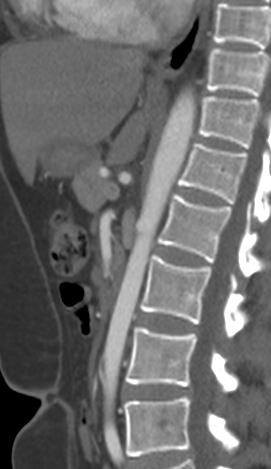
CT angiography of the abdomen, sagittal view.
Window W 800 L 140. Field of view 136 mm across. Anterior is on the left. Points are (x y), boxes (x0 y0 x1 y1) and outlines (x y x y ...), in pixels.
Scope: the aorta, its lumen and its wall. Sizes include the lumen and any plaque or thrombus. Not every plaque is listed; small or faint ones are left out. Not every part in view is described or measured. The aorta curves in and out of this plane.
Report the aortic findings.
Abdominal aorta outline (185 94 190 95 194 107 191 133 178 170 164 197 154 232 151 234 147 260 129 324 125 330 115 380 113 386 107 386 105 349 118 295 140 233 137 230 137 222 143 215 153 165 161 140 173 110): unremarkable, cut off-center by this plane.